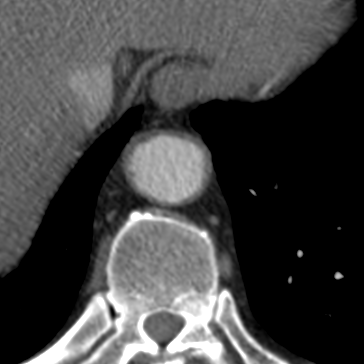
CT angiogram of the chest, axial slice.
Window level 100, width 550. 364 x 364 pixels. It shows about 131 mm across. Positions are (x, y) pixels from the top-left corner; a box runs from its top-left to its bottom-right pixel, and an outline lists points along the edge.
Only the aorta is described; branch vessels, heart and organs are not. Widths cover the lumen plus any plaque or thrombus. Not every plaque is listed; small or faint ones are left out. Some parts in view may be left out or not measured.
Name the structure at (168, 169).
Contrast-filled lumen of the descending aorta.
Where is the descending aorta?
(126, 130)-(209, 201).
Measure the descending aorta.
Diameter about 28 mm.
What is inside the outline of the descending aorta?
Contrast-filled lumen: outline (160, 135) (192, 143) (201, 152) (200, 186) (179, 201) (158, 200) (140, 188) (130, 168) (137, 147). Non-calcified wall material: (146, 137), on the right anterior side; (175, 133), on the anterior side; (206, 168), on the left side.
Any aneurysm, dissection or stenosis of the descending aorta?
No aneurysm, dissection or stenosis.